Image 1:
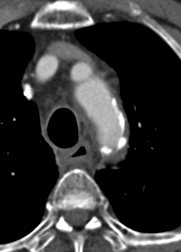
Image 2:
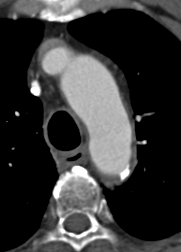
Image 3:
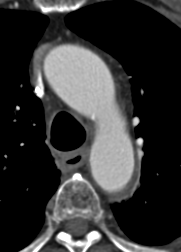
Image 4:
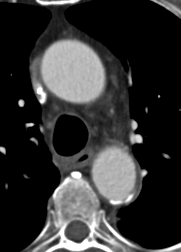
Consecutive axial CT angiogram images running from head to feet.
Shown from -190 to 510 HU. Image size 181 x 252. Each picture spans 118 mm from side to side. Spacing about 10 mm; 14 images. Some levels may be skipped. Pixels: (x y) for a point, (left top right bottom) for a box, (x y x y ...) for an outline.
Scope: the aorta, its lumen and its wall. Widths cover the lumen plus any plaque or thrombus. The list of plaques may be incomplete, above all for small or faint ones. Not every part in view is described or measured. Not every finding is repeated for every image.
Image 4. Ascending aorta (41 40 103 101): borderline in width, below aneurysm size; no dissection or stenosis, about 37 mm wide, cut at a slant. Descending thoracic aorta (93 148 141 204): not aneurysmal, dissected or narrowed, short axis about 30 mm (oblique cut). Non-calcified plaque or thrombus: (137 183), along the left wall. Wall calcification: (113 202), along the posterior wall; (129 198), along the left posterior wall.
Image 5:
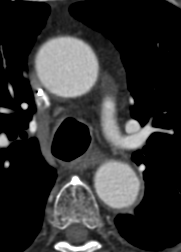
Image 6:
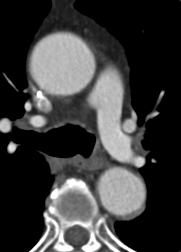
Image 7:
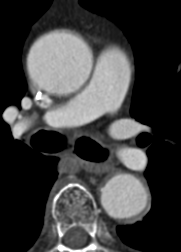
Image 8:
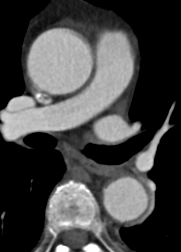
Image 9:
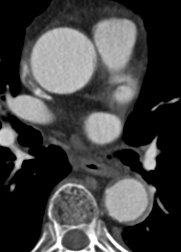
Image 8. Ascending aorta (28 29 91 93): wider than usual, diameter about 42 mm. Descending thoracic aorta (104 178 149 220): no aneurysm, dissection or stenosis, about 29 mm across.
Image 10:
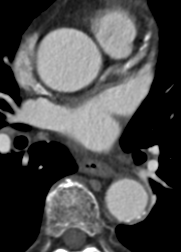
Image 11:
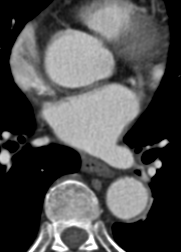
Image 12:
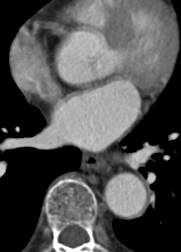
Image 11. Proximal ascending aorta (46 30 113 86): wider than usual, measuring 44 by 36 mm. Descending thoracic aorta (107 179 149 219): no aneurysm, dissection or stenosis, about 28 mm across.
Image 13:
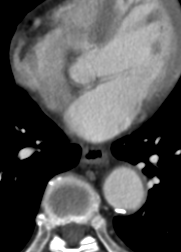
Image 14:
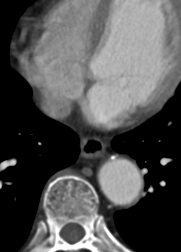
Image 14. Descending thoracic aorta (100 155 140 203): single lumen, without aneurysm or stenosis, about 29 mm across.
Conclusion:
Mild dilatation of the ascending aorta, aortic arch and descending thoracic aorta, seen from images 3 to 11. No dissection or stenosis on these images. Atherosclerosis, with calcified plaque and non-calcified plaque or thrombus.